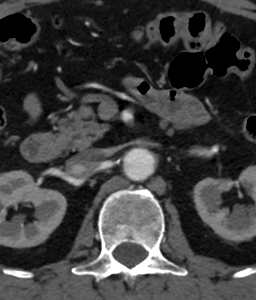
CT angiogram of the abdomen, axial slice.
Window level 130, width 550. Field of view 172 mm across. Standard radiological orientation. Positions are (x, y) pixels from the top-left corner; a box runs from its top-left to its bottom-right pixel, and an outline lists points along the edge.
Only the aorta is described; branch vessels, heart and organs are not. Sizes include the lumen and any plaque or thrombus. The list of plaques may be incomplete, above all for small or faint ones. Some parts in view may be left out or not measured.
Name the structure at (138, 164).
Patent lumen of the abdominal aorta.
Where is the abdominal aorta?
(125, 149)-(155, 179).
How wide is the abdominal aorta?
About 21 mm across.
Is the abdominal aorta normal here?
No aneurysm, dissection or stenosis.
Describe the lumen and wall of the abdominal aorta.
Patent lumen: about 250 HU.